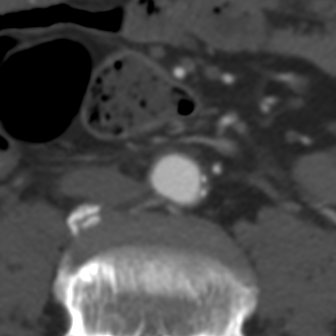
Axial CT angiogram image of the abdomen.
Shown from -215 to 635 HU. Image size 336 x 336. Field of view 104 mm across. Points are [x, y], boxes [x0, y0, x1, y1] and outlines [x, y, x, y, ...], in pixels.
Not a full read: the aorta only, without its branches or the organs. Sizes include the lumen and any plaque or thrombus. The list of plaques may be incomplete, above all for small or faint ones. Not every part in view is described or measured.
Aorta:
Abdominal aorta [150, 148, 209, 207]: single lumen, without aneurysm or stenosis, 20 x 17 mm. Patent lumen: [177, 178], about 370 HU. Non-calcified wall material: [178, 152], along the anterior wall.
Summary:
No aneurysm, dissection or stenosis here. Atherosclerosis, with non-calcified plaque or thrombus.